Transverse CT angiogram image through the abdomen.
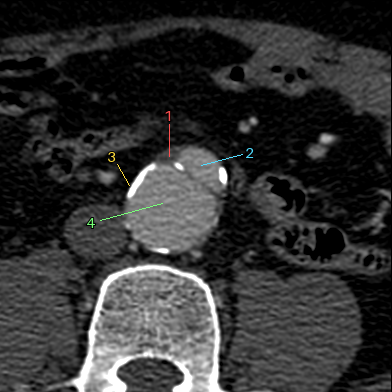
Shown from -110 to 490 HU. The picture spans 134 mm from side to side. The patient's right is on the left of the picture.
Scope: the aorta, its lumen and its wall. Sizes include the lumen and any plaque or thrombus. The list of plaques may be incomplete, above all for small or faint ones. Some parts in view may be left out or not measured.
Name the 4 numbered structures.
1. Non-calcified wall material in the abdominal aorta.
2. True lumen of the abdominal aorta.
3. Wall calcification in the abdominal aorta.
4. False lumen of the abdominal aorta.
Dissection of the abdominal aorta. Aortic wall calcification.